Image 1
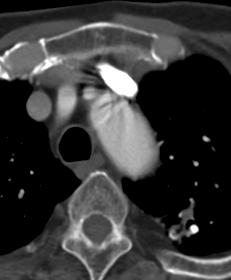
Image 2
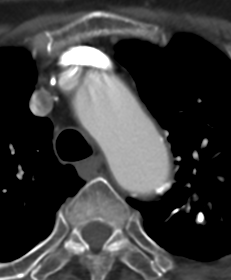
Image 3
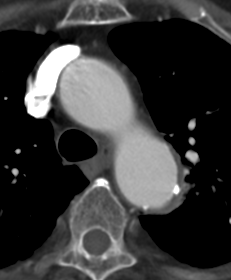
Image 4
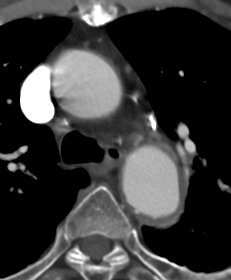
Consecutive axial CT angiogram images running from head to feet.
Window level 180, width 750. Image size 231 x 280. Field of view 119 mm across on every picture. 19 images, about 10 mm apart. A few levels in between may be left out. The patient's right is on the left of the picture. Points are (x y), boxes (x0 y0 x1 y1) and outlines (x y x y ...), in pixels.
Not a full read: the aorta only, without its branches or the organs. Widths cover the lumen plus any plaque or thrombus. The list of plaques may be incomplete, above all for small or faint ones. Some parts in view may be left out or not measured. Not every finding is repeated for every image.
Image 4. Ascending aorta (54 51 119 115): single lumen, without aneurysm or stenosis, about 34 mm across. Descending thoracic aorta (124 147 185 225): mild dilatation, short axis about 31 mm (oblique cut). Lumen: (151 186). Non-calcified plaque or thrombus: (146 218), on the posterior side; (167 219), along the left posterior wall.
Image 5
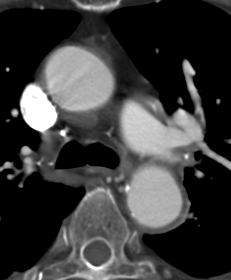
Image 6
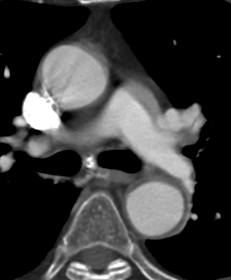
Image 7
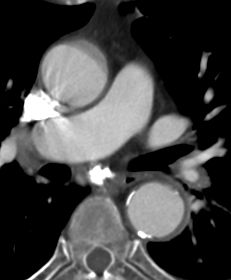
Image 7. Ascending aorta (42 41 105 105): not aneurysmal, dissected or narrowed, diameter about 32 mm. Descending thoracic aorta (126 185 182 237): no aneurysm, dissection or stenosis, about 28 mm across. Wall calcification: (130 196), along the right anterior wall; (142 235), on the right posterior side.
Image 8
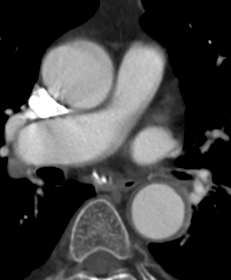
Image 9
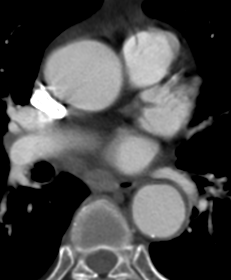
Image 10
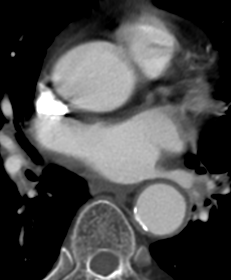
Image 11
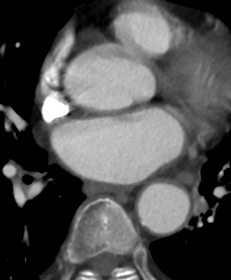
Image 11. Descending thoracic aorta (139 185 188 232): no aneurysm, dissection or stenosis, measuring 26 by 25 mm.
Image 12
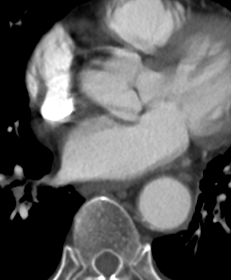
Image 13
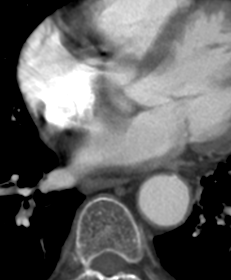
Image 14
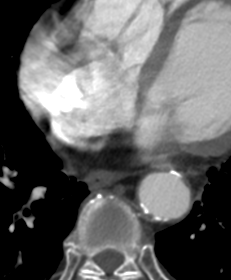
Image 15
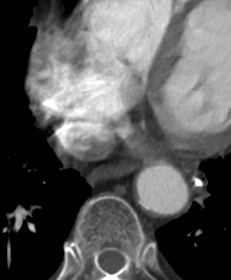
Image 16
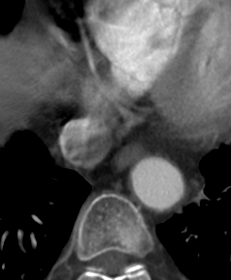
Image 16. Aorta (134 160 181 206): single lumen, without aneurysm or stenosis, diameter about 25 mm.
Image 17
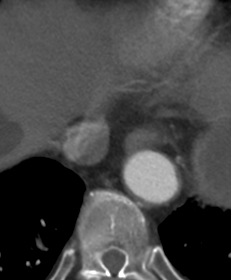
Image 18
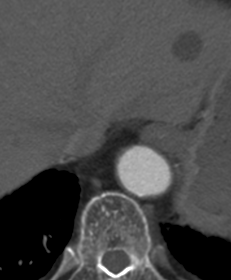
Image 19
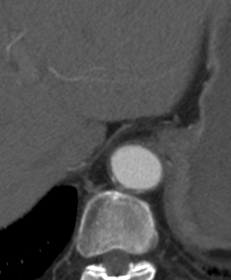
Image 17. Aorta (125 152 176 201): single lumen, without aneurysm or stenosis, 28 x 23 mm.
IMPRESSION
Mild dilatation of the descending thoracic aorta, seen from images 4 to 5. Borderline calibre of the proximal ascending aorta, seen on image 9. No dissection or stenosis on these images. Atherosclerosis, with calcified and non-calcified wall material.